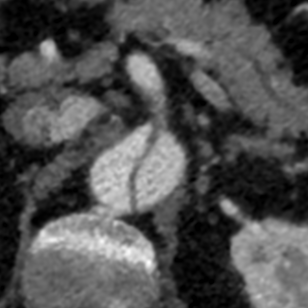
CT angiography of the aorta, axial slice.
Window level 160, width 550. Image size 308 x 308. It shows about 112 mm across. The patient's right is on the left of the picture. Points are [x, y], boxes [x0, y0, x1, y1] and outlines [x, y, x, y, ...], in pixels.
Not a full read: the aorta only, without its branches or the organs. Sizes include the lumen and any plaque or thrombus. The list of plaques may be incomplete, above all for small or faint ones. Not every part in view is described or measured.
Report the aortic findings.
Aorta: [92, 134, 183, 210]
- finding: dissection, with two lumens
- size: short axis about 25 mm (oblique cut)
- true lumen: outline [162, 135, 170, 137, 183, 154, 179, 175, 167, 193, 140, 206, 136, 189, 138, 171], along the left wall, about 270 HU
- false lumen: [112, 169], along the right wall, about 280 HU